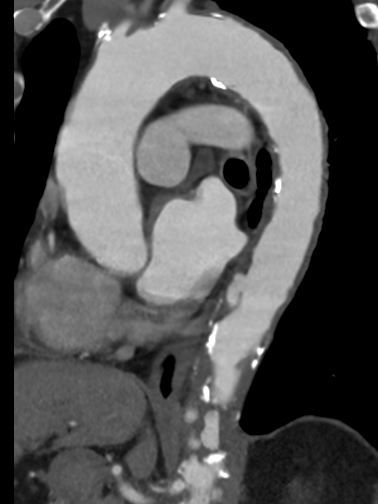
CT angiogram, oblique sagittal view along the aortic arch.
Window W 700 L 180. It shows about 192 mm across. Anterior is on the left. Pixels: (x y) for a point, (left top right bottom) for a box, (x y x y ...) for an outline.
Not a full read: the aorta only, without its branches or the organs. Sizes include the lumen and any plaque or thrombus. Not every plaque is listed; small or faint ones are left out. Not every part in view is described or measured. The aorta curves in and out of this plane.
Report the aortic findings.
Aorta from the ascending part to the diaphragm (56 6 327 503): mild dilatation in the ascending part, in the arch and in the descending part, up to about 41 mm wide on this picture. Patent lumen: (114 105). Non-calcified wall material: outline (202 345 214 365 206 379 214 387 197 386 204 402 227 409 240 375 236 365 254 353 247 360 253 371 246 396 241 402 234 398 235 435 229 441 218 440 216 410 203 417 199 440 179 436 182 424 196 417 193 410 183 411); outline (255 237 260 239 253 250 252 262 247 274 244 276 238 272 235 273 234 268 238 265 239 258 253 246); outline (322 175 326 176 327 190 318 232 305 270 286 303 287 291 303 261 313 221 320 208). Calcified plaque: (101 34); (206 391); (212 338); (216 457); (260 351); (278 186).